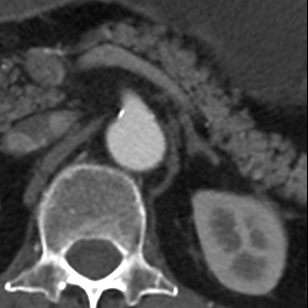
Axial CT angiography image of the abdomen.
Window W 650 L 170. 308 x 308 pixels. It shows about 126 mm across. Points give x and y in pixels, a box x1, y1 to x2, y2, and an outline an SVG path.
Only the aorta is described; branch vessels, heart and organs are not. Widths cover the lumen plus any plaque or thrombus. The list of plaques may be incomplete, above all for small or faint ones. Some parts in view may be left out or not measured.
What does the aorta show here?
Abdominal aorta: x1=107 y1=110 x2=165 y2=170
- finding: single lumen, without aneurysm or stenosis
- size: diameter about 25 mm
- calcified plaque: (x=121, y=113), along the right anterior wall